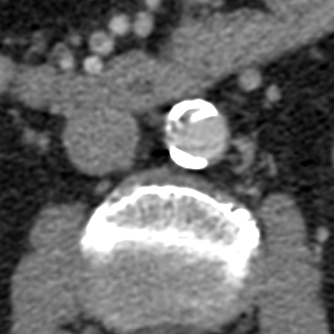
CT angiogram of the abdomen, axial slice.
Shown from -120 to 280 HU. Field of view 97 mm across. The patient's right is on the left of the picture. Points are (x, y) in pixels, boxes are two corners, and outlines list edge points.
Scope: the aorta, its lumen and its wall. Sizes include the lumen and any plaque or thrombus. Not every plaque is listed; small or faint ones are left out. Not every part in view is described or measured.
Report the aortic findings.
Abdominal aorta: (166, 99)-(223, 167)
- finding: no aneurysm, dissection or stenosis
- size: 21 x 17 mm
- lumen: outline (213, 115) (220, 115) (223, 121) (223, 148) (215, 156) (204, 158) (169, 144) (167, 129) (177, 131) (178, 125)
- calcified plaque: (177, 110), on the anterior side; (181, 159), on the posterior side